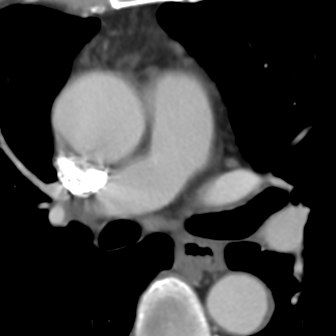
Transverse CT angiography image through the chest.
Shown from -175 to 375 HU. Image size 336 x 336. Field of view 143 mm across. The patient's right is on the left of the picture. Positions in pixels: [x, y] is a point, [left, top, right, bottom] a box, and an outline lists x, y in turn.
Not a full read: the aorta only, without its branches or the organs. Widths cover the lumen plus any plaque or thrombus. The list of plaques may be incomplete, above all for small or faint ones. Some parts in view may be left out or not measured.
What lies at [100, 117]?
Patent lumen of the ascending aorta.
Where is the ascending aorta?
Outline [93, 73, 113, 76, 122, 81, 138, 102, 141, 134, 136, 143, 117, 159, 95, 161, 75, 157, 71, 143, 55, 126, 58, 100, 77, 81].
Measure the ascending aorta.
Measuring 38 by 36 mm.
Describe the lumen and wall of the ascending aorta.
Patent lumen: about 220 HU.
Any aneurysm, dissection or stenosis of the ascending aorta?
Borderline in width, below aneurysm size; no dissection or stenosis.
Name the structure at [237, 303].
Patent lumen of the descending aorta.
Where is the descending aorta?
Outline [231, 275, 259, 278, 274, 301, 272, 317, 251, 333, 228, 330, 208, 309, 211, 290].
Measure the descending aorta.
Partly outside the picture.
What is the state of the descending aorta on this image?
Not aneurysmal, dissected or narrowed.
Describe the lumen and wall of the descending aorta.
Patent lumen: about 210 HU. Non-calcified plaque or thrombus: outline [260, 282, 266, 285, 274, 301, 274, 313, 258, 328, 267, 309, 265, 291], on the left side.